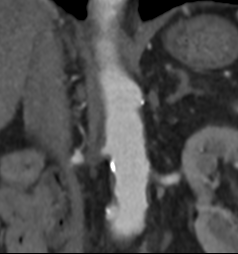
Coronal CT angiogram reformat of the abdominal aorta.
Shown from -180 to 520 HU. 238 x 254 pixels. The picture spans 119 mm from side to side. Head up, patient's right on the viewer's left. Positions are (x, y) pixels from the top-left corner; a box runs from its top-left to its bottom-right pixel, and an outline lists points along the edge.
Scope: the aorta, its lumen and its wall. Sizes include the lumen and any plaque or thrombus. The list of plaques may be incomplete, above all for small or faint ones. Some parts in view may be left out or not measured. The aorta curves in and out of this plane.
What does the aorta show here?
Aorta from the diaphragm to the abdominal part (101, 64)-(150, 233): not aneurysmal, dissected or narrowed, greatest width here about 18 mm. Calcified plaque: (108, 211); (112, 166).